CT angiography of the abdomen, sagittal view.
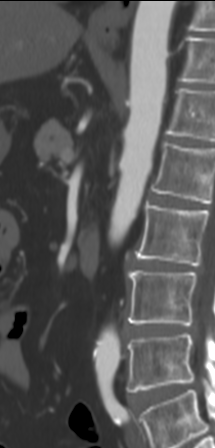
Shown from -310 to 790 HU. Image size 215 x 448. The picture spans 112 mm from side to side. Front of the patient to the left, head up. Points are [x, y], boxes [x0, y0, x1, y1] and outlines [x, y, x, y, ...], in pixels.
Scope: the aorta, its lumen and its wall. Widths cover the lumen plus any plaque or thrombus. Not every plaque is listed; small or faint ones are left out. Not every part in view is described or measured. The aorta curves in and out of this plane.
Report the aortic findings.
Aorta from the descending thoracic part to the abdominal part outline [139, 1, 176, 3, 168, 29, 166, 94, 150, 174, 136, 217, 123, 237, 113, 242, 106, 227, 122, 169, 122, 137, 128, 121, 132, 90, 129, 76, 132, 31]: single lumen, without aneurysm or stenosis, greatest width here about 20 mm.
Abdominal aorta [92, 329, 121, 403]: single lumen, without aneurysm or stenosis, greatest width here about 14 mm. Wall calcification: [95, 353].